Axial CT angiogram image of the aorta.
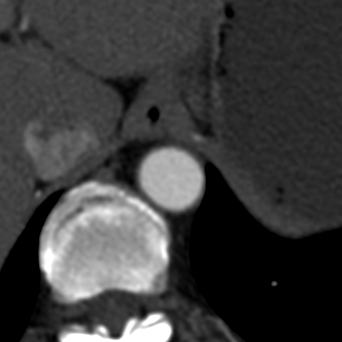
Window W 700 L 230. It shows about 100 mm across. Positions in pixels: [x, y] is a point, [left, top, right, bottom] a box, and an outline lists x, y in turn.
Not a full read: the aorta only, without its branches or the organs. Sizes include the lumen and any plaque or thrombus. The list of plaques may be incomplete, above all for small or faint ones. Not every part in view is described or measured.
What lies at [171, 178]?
Patent lumen of the aorta.
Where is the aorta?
Outline [165, 148, 186, 152, 202, 173, 198, 197, 183, 209, 158, 204, 141, 187, 144, 159].
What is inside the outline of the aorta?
Patent lumen: near 360 HU.
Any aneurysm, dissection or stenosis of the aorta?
Normal.
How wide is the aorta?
19 x 17 mm.